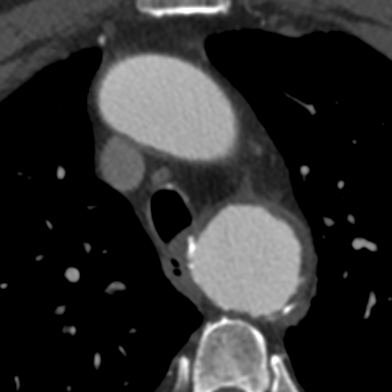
Transverse CT angiogram image through the chest.
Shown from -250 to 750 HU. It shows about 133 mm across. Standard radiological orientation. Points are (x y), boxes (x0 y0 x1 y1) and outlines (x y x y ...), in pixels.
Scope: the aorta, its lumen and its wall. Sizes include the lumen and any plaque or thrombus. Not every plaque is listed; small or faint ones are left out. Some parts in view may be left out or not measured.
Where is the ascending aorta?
(102 55 231 157).
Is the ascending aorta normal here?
No aneurysm, dissection or stenosis.
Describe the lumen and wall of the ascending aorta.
Contrast-filled lumen: near 420 HU.
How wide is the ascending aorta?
Short axis about 30 mm (oblique cut).
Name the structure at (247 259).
Contrast-filled lumen of the descending aorta.
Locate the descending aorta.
(185 203 304 317).
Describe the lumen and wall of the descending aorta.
Contrast-filled lumen: near 420 HU. Calcified plaque: (192 247), on the right side; (287 309), on the left posterior side.
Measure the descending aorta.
Diameter about 39 mm.
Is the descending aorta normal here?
Aneurysm.